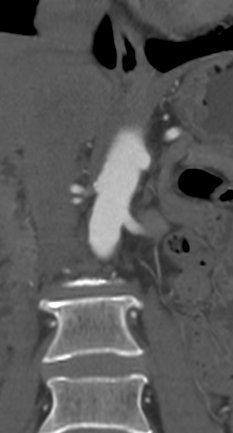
CT angiogram of the abdomen, coronal view.
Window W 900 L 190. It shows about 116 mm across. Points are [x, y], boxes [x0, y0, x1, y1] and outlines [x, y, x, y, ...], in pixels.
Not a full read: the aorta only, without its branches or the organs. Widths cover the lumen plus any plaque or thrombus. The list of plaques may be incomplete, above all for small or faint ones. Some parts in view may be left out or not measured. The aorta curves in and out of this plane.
Findings:
Abdominal aorta outline [120, 136, 135, 136, 146, 153, 148, 162, 146, 166, 138, 168, 136, 182, 128, 196, 126, 210, 130, 216, 129, 220, 119, 225, 118, 236, 106, 254, 100, 254, 91, 242, 92, 215, 100, 194, 94, 183, 99, 181, 113, 149, 123, 139]: not aneurysmal, dissected or narrowed, only partly in this plane.
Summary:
No aneurysm, dissection or stenosis here.